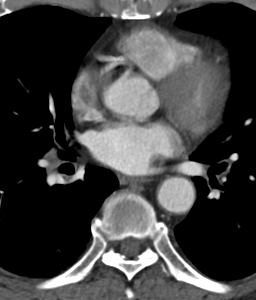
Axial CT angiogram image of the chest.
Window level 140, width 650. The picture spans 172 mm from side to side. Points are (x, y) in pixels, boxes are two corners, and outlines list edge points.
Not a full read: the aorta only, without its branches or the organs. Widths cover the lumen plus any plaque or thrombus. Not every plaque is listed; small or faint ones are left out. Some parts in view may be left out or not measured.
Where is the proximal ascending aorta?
(104, 77)-(157, 115).
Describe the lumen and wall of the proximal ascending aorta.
Lumen: about 270 HU.
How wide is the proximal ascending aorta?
About 26 mm wide, cut at a slant.
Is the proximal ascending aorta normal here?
Single lumen, without aneurysm or stenosis.
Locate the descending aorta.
(156, 175)-(193, 211).
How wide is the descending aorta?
Diameter about 25 mm.
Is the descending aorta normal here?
Not aneurysmal, dissected or narrowed.
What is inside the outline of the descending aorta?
Lumen: about 280 HU.